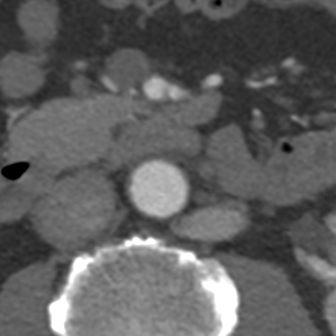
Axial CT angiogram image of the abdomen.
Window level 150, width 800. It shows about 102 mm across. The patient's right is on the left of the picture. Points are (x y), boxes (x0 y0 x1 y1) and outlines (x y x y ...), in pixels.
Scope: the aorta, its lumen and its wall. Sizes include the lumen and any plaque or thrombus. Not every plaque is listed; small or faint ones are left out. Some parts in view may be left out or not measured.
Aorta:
Abdominal aorta (132 163 185 215): unremarkable, 17 x 16 mm. Contrast-filled lumen: about 310 HU.
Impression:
Normal aorta here.